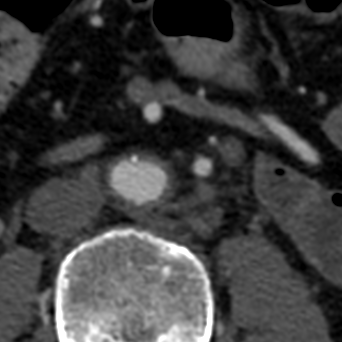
CT angiography of the abdomen, axial slice.
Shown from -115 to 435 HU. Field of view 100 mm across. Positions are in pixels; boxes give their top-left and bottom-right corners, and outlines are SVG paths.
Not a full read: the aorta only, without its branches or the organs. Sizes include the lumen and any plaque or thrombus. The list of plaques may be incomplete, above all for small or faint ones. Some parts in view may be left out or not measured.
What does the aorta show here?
Abdominal aorta x1=113 y1=159 x2=165 y2=200: not aneurysmal, dissected or narrowed, about 12 mm wide, cut at a slant. Patent lumen: near 230 HU.